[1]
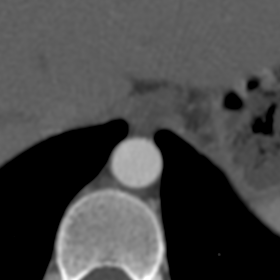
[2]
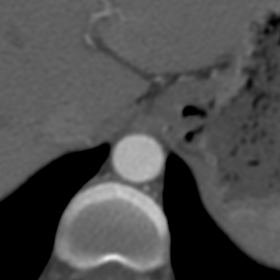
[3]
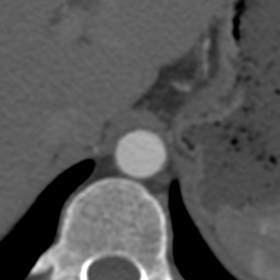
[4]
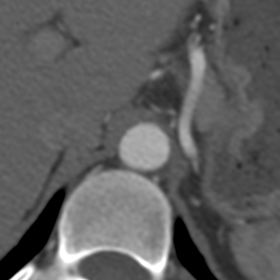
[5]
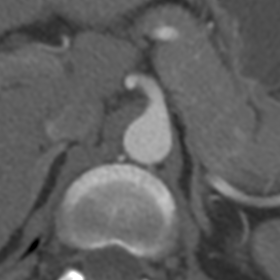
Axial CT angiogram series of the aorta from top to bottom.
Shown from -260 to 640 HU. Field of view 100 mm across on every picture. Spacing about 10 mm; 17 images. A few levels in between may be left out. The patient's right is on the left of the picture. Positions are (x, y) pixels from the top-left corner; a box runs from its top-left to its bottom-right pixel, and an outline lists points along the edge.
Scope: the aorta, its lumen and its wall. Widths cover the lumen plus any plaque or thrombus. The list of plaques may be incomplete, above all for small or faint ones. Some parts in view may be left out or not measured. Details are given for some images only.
Image 4. Aorta (121, 124)-(167, 168): single lumen, without aneurysm or stenosis, about 17 mm across.
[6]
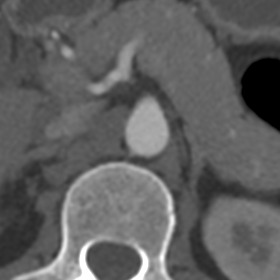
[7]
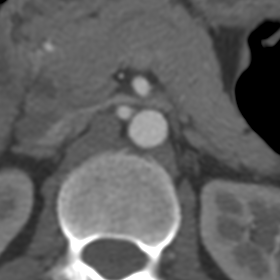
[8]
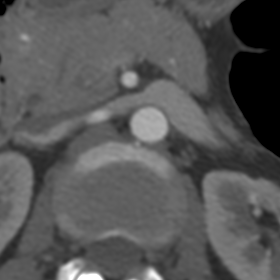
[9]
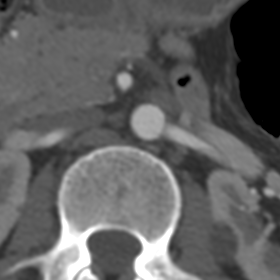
Image 9. Abdominal aorta (132, 105)-(163, 138): no aneurysm, dissection or stenosis, about 12 mm across.
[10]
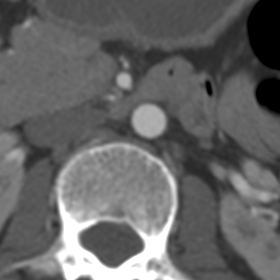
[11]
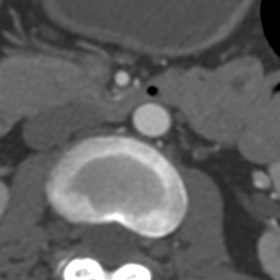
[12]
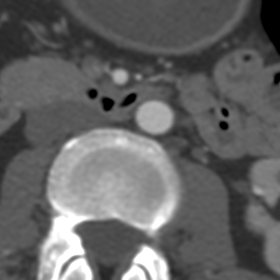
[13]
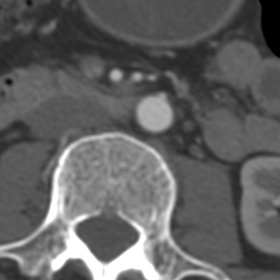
Image 13. Abdominal aorta (138, 98)-(171, 129): not aneurysmal, dissected or narrowed, about 12 mm across.
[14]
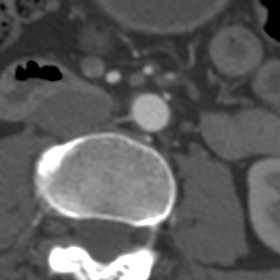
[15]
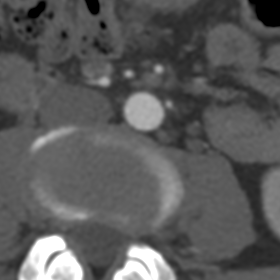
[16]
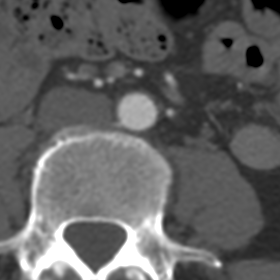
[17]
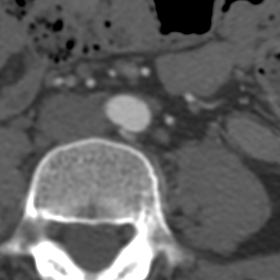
Image 14. Abdominal aorta (132, 96)-(167, 129): single lumen, without aneurysm or stenosis, about 13 mm across.
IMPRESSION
No aneurysm, dissection or stenosis on these images.